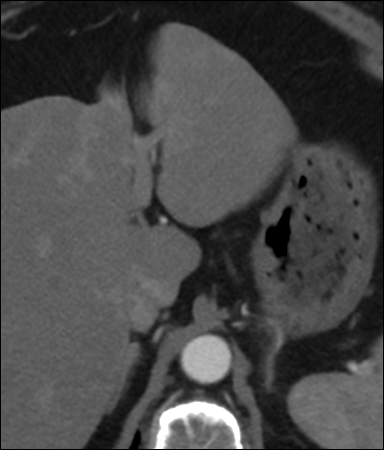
Axial CT angiography image of the aorta.
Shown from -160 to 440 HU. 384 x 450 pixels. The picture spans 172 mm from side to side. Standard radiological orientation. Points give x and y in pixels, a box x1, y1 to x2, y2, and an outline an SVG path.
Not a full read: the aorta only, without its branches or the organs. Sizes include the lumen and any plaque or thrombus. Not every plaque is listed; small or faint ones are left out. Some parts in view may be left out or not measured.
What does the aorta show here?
Aorta x1=185 y1=338 x2=227 y2=380: unremarkable, 20 x 19 mm. Contrast-filled lumen: near 260 HU.